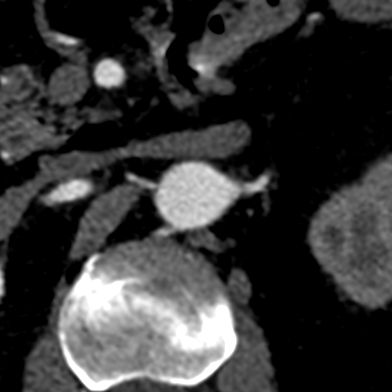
CT angiogram of the abdomen, axial slice.
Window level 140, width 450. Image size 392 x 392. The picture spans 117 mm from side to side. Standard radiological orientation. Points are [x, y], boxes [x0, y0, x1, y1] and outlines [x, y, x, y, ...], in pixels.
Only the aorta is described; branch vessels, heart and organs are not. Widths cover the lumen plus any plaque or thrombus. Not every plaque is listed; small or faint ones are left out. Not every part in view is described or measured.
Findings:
Abdominal aorta outline [181, 164, 206, 164, 226, 182, 229, 202, 201, 226, 176, 228, 158, 207, 158, 187]: no aneurysm, dissection or stenosis, 22 x 19 mm.
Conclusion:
No aneurysm, dissection or stenosis here.